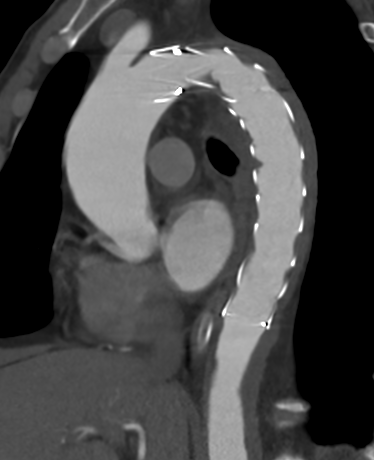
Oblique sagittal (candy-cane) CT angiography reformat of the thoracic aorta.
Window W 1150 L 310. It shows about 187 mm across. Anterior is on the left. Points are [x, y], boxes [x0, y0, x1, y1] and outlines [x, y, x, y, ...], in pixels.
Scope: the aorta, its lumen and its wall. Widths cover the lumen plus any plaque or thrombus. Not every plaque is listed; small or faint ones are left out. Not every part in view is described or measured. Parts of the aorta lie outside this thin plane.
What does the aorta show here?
Ascending aorta outline [132, 60, 135, 60, 130, 64, 138, 65, 151, 89, 161, 99, 160, 103, 165, 109, 150, 133, 145, 160, 147, 208, 154, 225, 95, 225, 77, 205, 69, 185, 64, 162, 67, 132, 75, 112, 96, 75]: wider than usual, greatest width here about 41 mm.
Aorta from the arch to the diaphragm [131, 35, 316, 459]: dissected, with a true and a false lumen, up to about 30 mm wide on this picture. True lumen: [276, 182]. False lumen: [183, 47]; [209, 371]; [253, 373]. Bright stent struts ring the lumen.
The ascending aorta is spared: Stanford type B.